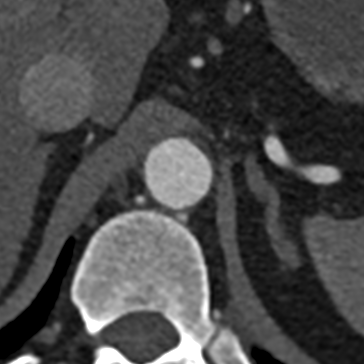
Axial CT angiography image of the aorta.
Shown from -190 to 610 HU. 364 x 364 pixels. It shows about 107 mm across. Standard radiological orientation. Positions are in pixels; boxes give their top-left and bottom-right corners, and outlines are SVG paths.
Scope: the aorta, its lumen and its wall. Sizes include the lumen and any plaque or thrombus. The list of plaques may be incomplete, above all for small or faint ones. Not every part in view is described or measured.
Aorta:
Aorta x1=146 y1=139 x2=211 y2=206: no aneurysm, dissection or stenosis, about 20 mm across.
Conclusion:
No aneurysm, dissection or stenosis here.